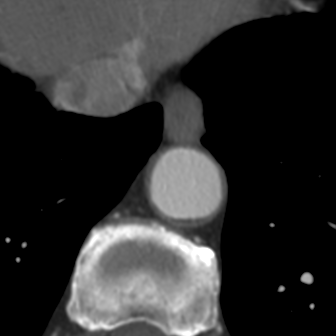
Transverse CT angiogram image through the chest.
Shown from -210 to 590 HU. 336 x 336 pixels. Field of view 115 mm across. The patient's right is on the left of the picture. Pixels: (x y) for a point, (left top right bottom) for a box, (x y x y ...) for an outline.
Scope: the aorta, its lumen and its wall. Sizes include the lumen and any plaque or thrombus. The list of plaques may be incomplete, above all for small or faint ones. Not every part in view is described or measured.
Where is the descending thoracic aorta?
(152 150 222 225).
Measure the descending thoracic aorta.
About 26 mm across.
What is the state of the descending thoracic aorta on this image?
No aneurysm, dissection or stenosis.
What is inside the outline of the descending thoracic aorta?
Contrast-filled lumen: near 310 HU.